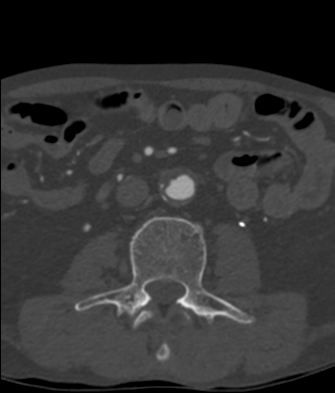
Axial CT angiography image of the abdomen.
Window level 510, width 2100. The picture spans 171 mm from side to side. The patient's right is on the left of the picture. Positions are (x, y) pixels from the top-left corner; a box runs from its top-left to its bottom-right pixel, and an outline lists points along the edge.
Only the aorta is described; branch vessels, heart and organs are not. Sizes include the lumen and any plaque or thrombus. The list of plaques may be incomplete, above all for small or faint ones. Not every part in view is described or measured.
Findings:
Abdominal aorta (160, 170)-(194, 202): single lumen, without aneurysm or stenosis, measuring 19 by 17 mm. Lumen: (181, 188), near 780 HU. Non-calcified wall material: (162, 191), on the right side; outline (169, 170) (181, 170) (182, 173) (171, 178) (165, 187) (160, 179), along the right anterior wall.
IMPRESSION
No aneurysm, dissection or stenosis here. Non-calcified plaque or thrombus.